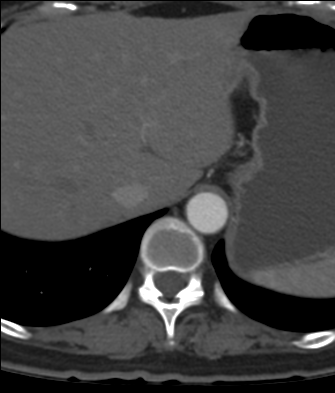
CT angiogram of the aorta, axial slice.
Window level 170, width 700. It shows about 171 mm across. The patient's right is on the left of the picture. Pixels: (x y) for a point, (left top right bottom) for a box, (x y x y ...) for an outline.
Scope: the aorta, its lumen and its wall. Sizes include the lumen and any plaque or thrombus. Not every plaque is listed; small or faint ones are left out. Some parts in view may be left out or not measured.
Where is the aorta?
(187 193 227 232).
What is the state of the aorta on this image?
Unremarkable.
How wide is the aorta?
Measuring 21 by 20 mm.
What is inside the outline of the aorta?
Lumen: near 300 HU.